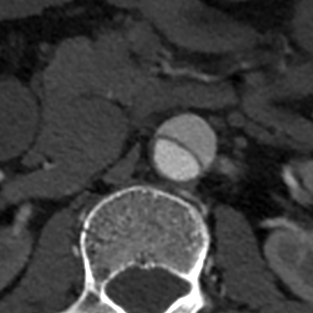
CT angiography of the abdomen, axial slice.
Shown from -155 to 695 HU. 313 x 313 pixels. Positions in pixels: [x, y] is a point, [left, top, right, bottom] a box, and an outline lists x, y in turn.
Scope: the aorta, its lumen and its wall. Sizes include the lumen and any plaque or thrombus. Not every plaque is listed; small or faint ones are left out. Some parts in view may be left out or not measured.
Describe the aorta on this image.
[{"segment": "abdominal aorta", "location": "outline [180, 115, 195, 115, 208, 124, 215, 135, 218, 157, 213, 166, 206, 166, 188, 180, 164, 176, 154, 161, 157, 131]", "finding": "dissected, with a true and a false lumen", "true lumen": "[169, 157], along the right posterior wall, about 410 HU", "false lumen": "outline [180, 115, 195, 115, 213, 131, 215, 150, 208, 166, 180, 141, 158, 133, 167, 121], along the left anterior wall, about 260 HU"}]